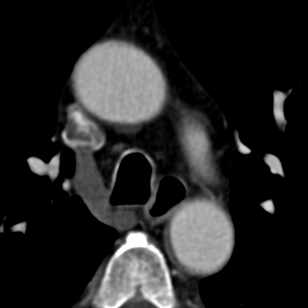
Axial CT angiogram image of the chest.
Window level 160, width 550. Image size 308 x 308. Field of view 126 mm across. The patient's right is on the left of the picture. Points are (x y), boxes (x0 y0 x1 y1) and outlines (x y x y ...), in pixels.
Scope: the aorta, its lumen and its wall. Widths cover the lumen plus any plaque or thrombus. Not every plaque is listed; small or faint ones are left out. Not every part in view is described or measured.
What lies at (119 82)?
Patent lumen of the ascending aorta.
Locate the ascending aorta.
Outline (106 42 117 42 142 51 161 73 163 100 160 108 150 117 135 122 110 120 92 112 80 100 75 88 77 66 87 52).
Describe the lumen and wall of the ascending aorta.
Patent lumen: near 240 HU.
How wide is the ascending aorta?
38 x 32 mm.
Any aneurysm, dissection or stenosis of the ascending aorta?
Borderline calibre; not dissected or narrowed.
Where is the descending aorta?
Outline (197 200 214 203 224 213 232 230 229 254 212 271 183 268 172 257 167 246 167 227 172 218 184 205).
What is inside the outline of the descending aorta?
Patent lumen: about 240 HU.
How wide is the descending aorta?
Diameter about 28 mm.
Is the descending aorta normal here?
Not aneurysmal, dissected or narrowed.